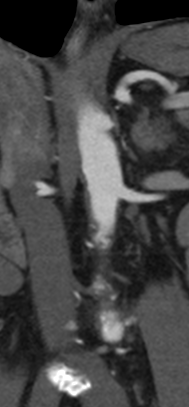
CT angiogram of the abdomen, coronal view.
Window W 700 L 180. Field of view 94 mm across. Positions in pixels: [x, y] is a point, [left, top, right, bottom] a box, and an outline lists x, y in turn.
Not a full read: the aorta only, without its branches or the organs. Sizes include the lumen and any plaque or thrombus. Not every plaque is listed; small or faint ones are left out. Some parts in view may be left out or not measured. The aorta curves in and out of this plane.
Findings:
Abdominal aorta outline [86, 109, 102, 113, 111, 122, 102, 131, 114, 146, 121, 185, 132, 193, 115, 202, 114, 218, 109, 227, 112, 229, 109, 237, 104, 238, 96, 238, 91, 233, 87, 214, 94, 209, 87, 207, 88, 192, 81, 174, 83, 156, 79, 131]: not aneurysmal, dissected or narrowed, up to about 18 mm wide on this picture. Non-calcified plaque or thrombus: [89, 200]; outline [90, 210, 93, 211, 101, 227, 95, 237, 91, 231, 96, 228, 91, 225, 87, 215].
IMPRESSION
No aneurysm, dissection or stenosis here. Atherosclerosis, with non-calcified plaque or thrombus.